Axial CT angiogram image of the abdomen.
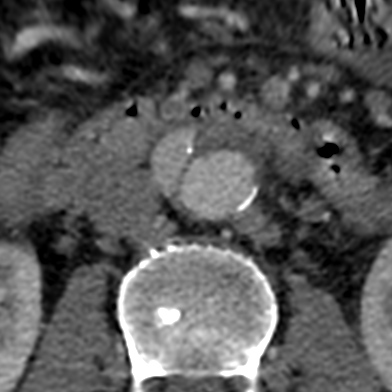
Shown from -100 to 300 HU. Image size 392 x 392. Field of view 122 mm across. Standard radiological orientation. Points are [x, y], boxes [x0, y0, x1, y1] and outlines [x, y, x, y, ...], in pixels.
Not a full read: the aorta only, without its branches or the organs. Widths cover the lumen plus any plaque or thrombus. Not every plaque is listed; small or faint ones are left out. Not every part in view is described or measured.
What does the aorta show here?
Abdominal aorta [155, 129, 257, 216]: dissected, with a true and a false lumen, 35 x 26 mm. True lumen: [171, 154], along the right anterior wall. False lumen: outline [219, 151, 240, 153, 253, 166, 253, 192, 235, 212, 200, 216, 180, 199, 179, 187, 194, 159, 207, 159, 210, 153], along the left posterior wall, about 140 HU. Wall calcification: [189, 150], along the right anterior wall; [247, 202], on the left posterior side.